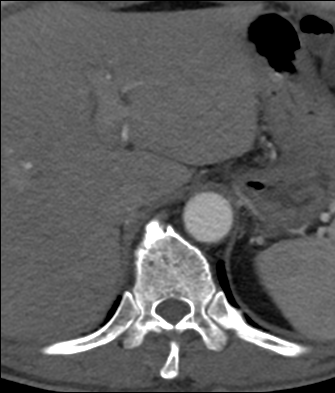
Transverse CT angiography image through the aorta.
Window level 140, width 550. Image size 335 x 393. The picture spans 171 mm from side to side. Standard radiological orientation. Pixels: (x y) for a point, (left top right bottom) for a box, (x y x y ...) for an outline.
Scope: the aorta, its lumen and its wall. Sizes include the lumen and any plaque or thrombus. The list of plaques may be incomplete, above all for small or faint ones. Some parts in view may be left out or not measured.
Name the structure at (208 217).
Contrast-filled lumen of the aorta.
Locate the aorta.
Outline (200 193 219 194 231 207 231 227 218 240 198 240 186 228 183 214 187 202).
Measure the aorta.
About 25 mm across.
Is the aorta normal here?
Not aneurysmal, dissected or narrowed.
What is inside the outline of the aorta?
Contrast-filled lumen: near 210 HU.